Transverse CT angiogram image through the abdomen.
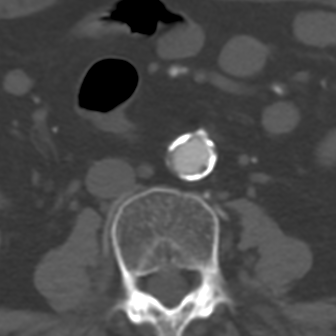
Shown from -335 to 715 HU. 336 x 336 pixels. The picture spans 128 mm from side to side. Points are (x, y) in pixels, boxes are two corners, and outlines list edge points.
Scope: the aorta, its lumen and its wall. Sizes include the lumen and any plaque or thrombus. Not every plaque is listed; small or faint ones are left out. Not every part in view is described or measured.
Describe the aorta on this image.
Abdominal aorta (167, 129)-(214, 179): single lumen, without aneurysm or stenosis, about 19 mm across. Patent lumen: outline (197, 130) (207, 134) (201, 139) (207, 148) (204, 168) (192, 174) (187, 172) (179, 175) (172, 166) (171, 152) (178, 145) (185, 144) (193, 136) (192, 132). Wall calcification: (182, 139), along the right anterior wall; (212, 159), on the left posterior side.